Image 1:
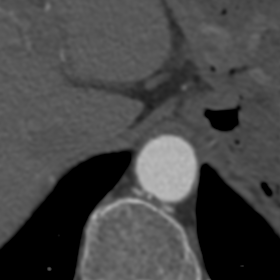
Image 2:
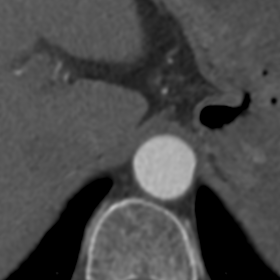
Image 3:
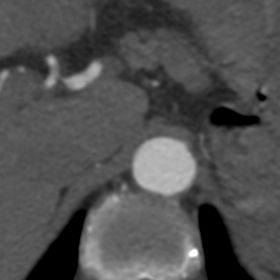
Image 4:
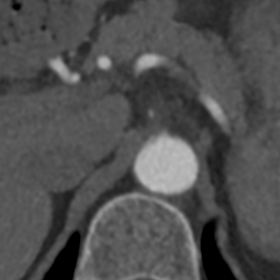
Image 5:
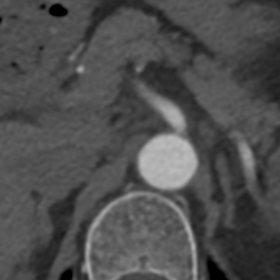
Axial CT angiography series of the aorta from top to bottom.
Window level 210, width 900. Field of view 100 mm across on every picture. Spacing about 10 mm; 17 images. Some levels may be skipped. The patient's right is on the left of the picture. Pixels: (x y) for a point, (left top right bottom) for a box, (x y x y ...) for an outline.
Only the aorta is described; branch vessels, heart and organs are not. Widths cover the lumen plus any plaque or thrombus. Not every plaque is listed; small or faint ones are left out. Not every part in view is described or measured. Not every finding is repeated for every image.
Image 3. Aorta outline (154 138 172 138 182 142 195 163 190 183 178 192 152 192 136 182 134 154): not aneurysmal, dissected or narrowed, measuring 22 by 20 mm.
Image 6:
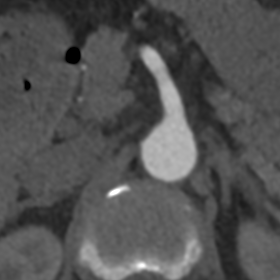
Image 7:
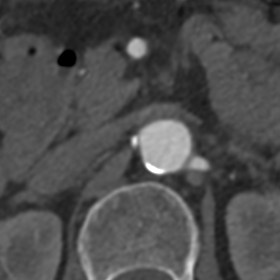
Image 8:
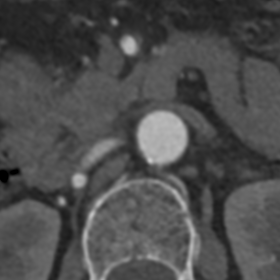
Image 7. Aorta outline (163 119 178 121 188 131 190 161 165 175 156 175 142 163 142 148 136 142 136 135 150 123): single lumen, without aneurysm or stenosis, 20 x 20 mm. Wall calcification: (153 169), on the right posterior side.
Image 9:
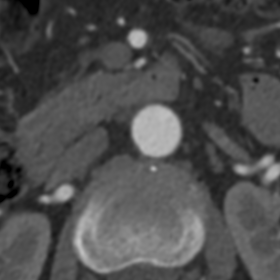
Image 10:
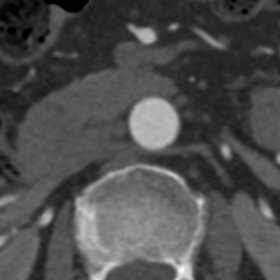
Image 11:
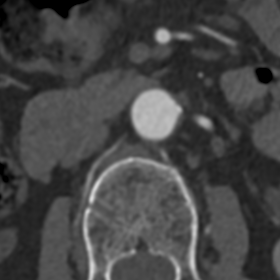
Image 9. Abdominal aorta outline (146 106 163 106 177 118 178 141 167 154 144 154 132 136 132 122): single lumen, without aneurysm or stenosis, diameter about 18 mm.
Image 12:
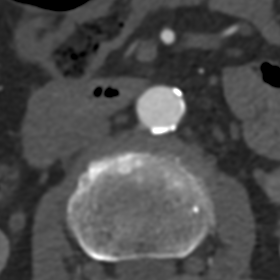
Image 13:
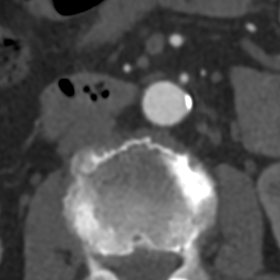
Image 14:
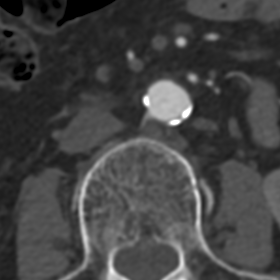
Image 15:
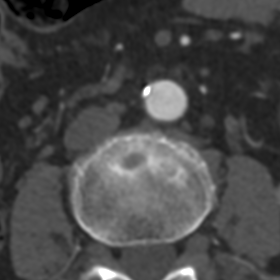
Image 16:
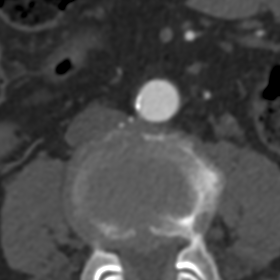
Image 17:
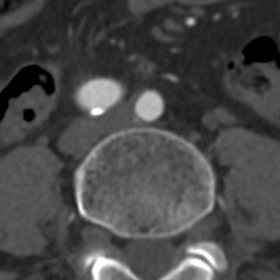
Image 14. Abdominal aorta outline (161 80 173 82 192 103 190 114 176 126 149 116 144 107 148 89): no aneurysm, dissection or stenosis, measuring 18 by 15 mm. Patent lumen: (167 99). Wall calcification: (146 101), on the right side; (186 113), on the left posterior side.
Conclusion:
No aneurysm, dissection or stenosis on these images. Atherosclerosis, with aortic wall calcification.